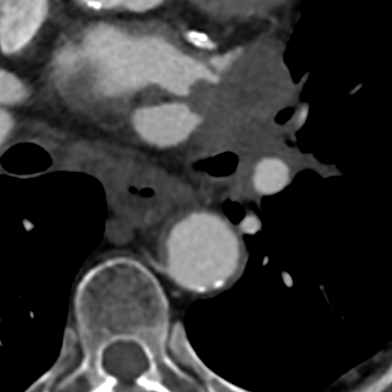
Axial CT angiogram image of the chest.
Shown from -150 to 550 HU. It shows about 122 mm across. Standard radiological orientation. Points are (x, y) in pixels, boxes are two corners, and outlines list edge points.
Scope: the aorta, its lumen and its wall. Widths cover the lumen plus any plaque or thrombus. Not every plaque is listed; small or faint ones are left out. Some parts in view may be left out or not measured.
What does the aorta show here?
Descending aorta: (160, 214)-(236, 292)
- finding: not aneurysmal, dissected or narrowed
- size: measuring 25 by 23 mm
- non-calcified plaque or thrombus: outline (175, 218) (180, 221) (167, 238) (164, 257) (160, 253) (160, 235), along the right anterior wall
- wall calcification: (201, 289), along the posterior wall; (218, 283), along the left posterior wall